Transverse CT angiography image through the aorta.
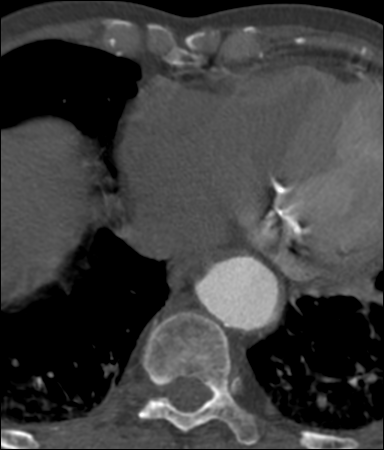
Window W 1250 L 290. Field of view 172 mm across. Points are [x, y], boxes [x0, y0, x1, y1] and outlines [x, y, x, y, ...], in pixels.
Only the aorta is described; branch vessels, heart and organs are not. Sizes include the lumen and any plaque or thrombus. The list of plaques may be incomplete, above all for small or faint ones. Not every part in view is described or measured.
FINDINGS
Aorta [195, 257, 282, 335]: wider than usual, about 32 mm wide, cut at a slant. Non-calcified plaque or thrombus: [256, 332], on the left posterior side.
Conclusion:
Mild dilatation of the aorta. Non-calcified plaque or thrombus.